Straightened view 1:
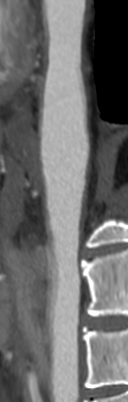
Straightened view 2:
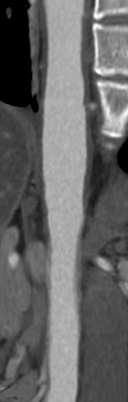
Straightened (curved planar) CT angiogram reformats of the aorta in two planes at right angles.
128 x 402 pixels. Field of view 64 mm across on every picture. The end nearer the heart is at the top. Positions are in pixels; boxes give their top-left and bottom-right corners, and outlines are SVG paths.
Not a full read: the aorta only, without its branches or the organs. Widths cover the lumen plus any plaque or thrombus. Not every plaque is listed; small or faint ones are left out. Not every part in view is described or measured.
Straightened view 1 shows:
Aorta from the descending thoracic part to the abdominal part: x1=41 y1=0 x2=88 y2=401
- finding: single lumen, without aneurysm or stenosis
- size: greatest width here about 23 mm
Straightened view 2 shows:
Aorta from the descending thoracic part to the abdominal part: x1=42 y1=0 x2=86 y2=401
- finding: no aneurysm, dissection or stenosis
- size: greatest width here about 22 mm
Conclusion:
No aneurysm, dissection or stenosis here.